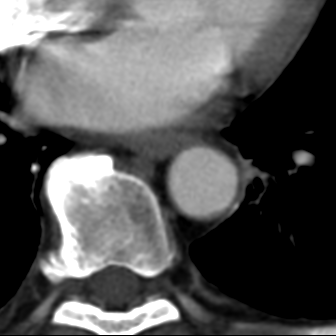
Transverse CT angiography image through the chest.
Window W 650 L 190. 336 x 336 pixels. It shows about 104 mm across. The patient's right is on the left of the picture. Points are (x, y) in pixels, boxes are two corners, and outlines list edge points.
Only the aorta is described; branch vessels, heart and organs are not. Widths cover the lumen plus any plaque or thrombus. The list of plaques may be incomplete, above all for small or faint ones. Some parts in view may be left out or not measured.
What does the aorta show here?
Descending aorta: outline (198, 146) (229, 150) (242, 168) (242, 190) (220, 212) (188, 212) (172, 190) (172, 170) (178, 157)
- finding: no aneurysm, dissection or stenosis
- size: 23 x 21 mm
- lumen: near 270 HU
- non-calcified wall material: outline (213, 146) (229, 150) (238, 159) (241, 178) (237, 178) (223, 156) (211, 149), along the left anterior wall; (238, 188), on the left side